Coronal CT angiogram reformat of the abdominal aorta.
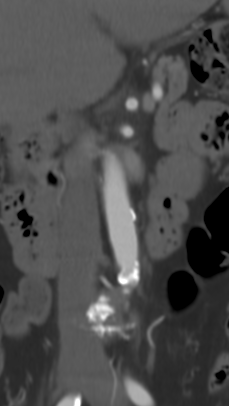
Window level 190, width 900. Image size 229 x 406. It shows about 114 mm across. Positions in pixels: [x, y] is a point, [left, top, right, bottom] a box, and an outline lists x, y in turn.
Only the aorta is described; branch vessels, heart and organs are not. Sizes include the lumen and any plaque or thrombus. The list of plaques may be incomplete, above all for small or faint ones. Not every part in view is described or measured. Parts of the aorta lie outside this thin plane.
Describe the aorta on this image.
[{"segment": "abdominal aorta", "location": "[104, 154, 140, 286]", "finding": "not aneurysmal, dissected or narrowed", "size": "greatest width here about 14 mm", "calcified plaque": "[123, 281]; [133, 215]; [135, 275]"}]